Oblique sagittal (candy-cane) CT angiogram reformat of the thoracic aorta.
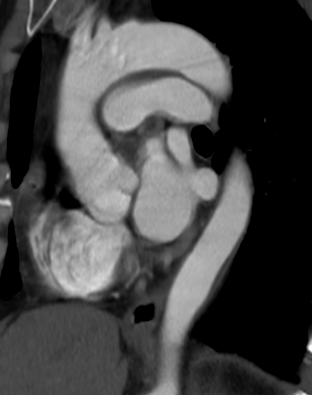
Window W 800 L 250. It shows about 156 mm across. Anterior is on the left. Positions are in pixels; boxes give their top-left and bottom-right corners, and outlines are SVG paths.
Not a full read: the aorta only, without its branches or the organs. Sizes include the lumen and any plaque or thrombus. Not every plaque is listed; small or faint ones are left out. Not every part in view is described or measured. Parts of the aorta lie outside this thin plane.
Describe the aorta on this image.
Aorta from the ascending part to the arch: outline M131 21L138 26H174L195 33L214 53L227 56L221 64L223 87L215 92L178 67L125 72L100 91L88 114L106 151L118 164L67 162L69 156L57 131L70 51L93 41L97 33L114 31Z
- finding: no aneurysm, dissection or stenosis
- size: cut off-center by this plane
- non-calcified wall material: (x=222, y=58)
Descending thoracic aorta: outline M238 169V176L242 175V181L250 184L240 240L204 307L186 326L190 331L181 334L178 342L171 346L166 341V314L172 288L204 236Z
- finding: no aneurysm, dissection or stenosis
- size: up to about 19 mm wide on this picture
- non-calcified wall material: (x=187, y=330); (x=220, y=271)